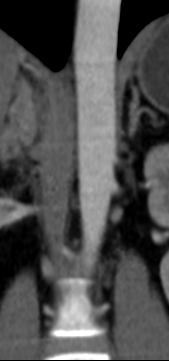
Coronal CT angiogram reformat of the abdominal aorta.
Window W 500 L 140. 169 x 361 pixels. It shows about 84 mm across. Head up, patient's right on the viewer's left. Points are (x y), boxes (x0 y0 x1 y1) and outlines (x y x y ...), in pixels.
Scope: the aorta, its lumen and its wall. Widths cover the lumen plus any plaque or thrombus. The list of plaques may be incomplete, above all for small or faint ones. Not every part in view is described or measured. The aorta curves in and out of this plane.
FINDINGS
Aorta from the descending thoracic part to the abdominal part (74 0 120 261): normal, greatest width here about 20 mm.
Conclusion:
Normal aorta here.